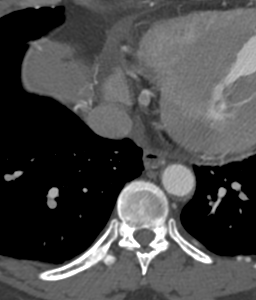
Axial CT angiogram image of the chest.
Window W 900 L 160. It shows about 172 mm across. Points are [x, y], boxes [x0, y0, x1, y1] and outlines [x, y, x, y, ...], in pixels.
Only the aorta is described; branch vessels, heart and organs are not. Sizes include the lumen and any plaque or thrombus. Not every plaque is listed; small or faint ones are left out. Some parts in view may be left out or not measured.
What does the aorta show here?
Descending thoracic aorta [162, 164, 193, 195]: normal, about 22 mm across. Lumen: about 320 HU.